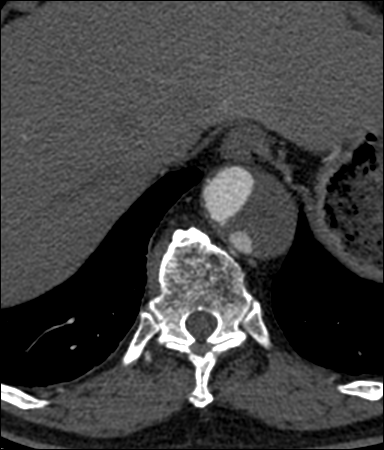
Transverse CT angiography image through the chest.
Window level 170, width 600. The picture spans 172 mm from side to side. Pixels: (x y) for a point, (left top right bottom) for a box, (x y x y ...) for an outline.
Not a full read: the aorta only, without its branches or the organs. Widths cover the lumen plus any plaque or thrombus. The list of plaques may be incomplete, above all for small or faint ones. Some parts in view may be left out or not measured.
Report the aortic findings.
Descending aorta: (201 164 294 254)
- finding: dissection
- size: short axis about 36 mm (oblique cut)
- true lumen: outline (231 167 243 168 254 182 240 209 225 221 219 222 210 216 203 192 208 180 212 180 219 171), on the right anterior side, near 270 HU
- false lumen: (242 242), on the posterior side, about 210 HU
- non-calcified plaque or thrombus: (212 174), on the right anterior side; outline (244 165 251 165 278 180 287 192 293 207 293 233 287 243 272 254 252 254 252 242 240 231 231 233 230 243 226 243 212 224 212 221 215 221 220 227 225 225 227 220 242 208 252 192 255 180), along the left posterior wall